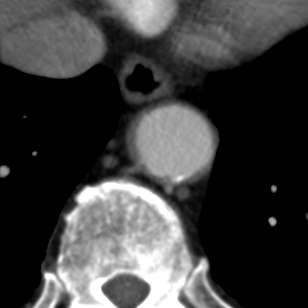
Axial CT angiography image of the chest.
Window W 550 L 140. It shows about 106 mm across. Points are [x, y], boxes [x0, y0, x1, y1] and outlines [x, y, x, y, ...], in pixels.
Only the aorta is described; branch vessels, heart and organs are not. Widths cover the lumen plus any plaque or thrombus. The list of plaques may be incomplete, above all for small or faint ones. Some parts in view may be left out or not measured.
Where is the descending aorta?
Outline [164, 106, 193, 110, 207, 124, 211, 134, 209, 161, 179, 181, 166, 181, 154, 175, 140, 159, 136, 148, 136, 130, 142, 118].
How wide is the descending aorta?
27 x 26 mm.
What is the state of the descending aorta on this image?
Not aneurysmal, dissected or narrowed.
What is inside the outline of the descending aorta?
Lumen: near 220 HU.